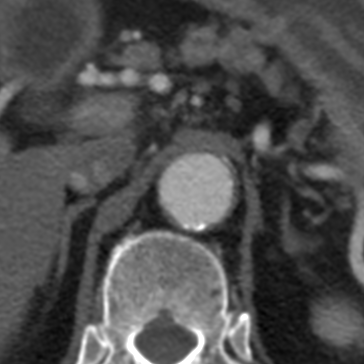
CT angiogram of the aorta, axial slice.
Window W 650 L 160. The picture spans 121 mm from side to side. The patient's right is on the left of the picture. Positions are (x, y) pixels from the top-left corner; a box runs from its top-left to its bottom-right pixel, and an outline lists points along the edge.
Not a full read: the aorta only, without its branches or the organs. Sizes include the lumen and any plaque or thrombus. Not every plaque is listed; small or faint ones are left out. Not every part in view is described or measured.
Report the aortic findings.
Aorta: (161, 154)-(231, 229)
- finding: single lumen, without aneurysm or stenosis
- size: 26 x 24 mm
- calcified plaque: (201, 226), on the posterior side